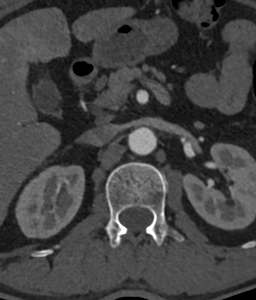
Transverse CT angiogram image through the aorta.
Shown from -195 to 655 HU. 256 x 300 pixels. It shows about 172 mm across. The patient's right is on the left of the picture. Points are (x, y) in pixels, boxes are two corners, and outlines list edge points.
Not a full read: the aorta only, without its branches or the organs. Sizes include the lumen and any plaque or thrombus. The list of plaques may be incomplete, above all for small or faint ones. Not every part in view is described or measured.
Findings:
Aorta outline (140, 128) (147, 128) (155, 137) (155, 146) (147, 153) (137, 153) (129, 145) (129, 136): not aneurysmal, dissected or narrowed, measuring 18 by 17 mm.
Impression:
No aneurysm, dissection or stenosis here.